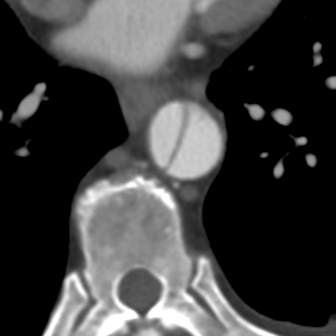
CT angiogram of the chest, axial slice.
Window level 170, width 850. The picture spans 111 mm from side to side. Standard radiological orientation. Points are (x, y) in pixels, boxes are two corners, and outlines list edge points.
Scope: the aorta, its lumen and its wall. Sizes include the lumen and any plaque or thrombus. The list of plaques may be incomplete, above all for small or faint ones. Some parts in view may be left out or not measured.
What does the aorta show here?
Descending thoracic aorta (149, 102)-(223, 180): dissection, with two lumens, diameter about 26 mm. True lumen: outline (167, 102) (190, 102) (198, 104) (199, 108) (170, 157) (158, 166) (149, 149) (149, 126) (157, 110), along the right anterior wall. False lumen: outline (200, 109) (219, 127) (223, 139) (221, 157) (198, 178) (174, 178) (165, 173) (163, 165), along the left posterior wall, about 410 HU.